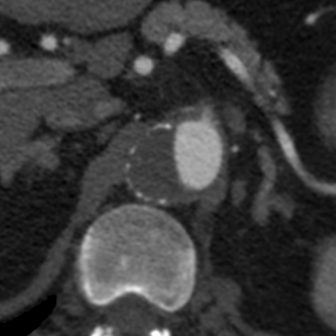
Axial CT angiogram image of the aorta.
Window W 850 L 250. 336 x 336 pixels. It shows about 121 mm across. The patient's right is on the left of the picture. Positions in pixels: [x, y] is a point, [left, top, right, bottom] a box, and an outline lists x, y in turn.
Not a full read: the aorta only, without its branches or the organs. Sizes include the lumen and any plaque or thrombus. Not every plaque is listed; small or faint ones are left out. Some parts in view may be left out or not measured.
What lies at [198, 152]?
True lumen of the aorta.
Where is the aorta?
[127, 122, 221, 203].
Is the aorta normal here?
Dissection.
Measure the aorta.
37 x 28 mm.
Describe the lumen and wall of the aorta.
True lumen: outline [183, 122, 210, 122, 221, 142, 221, 161, 216, 176, 202, 188, 187, 186, 177, 170, 174, 142, 177, 127], along the left wall, near 370 HU. False lumen: outline [161, 129, 175, 135, 176, 170, 180, 180, 192, 190, 175, 202, 167, 197, 153, 198, 144, 193, 134, 186, 127, 174, 131, 169, 127, 156, 136, 152, 134, 141, 146, 131, 152, 133], on the right side, about 30 HU.